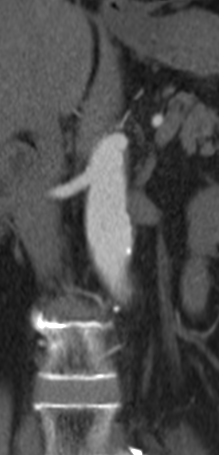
CT angiogram of the abdomen, coronal view.
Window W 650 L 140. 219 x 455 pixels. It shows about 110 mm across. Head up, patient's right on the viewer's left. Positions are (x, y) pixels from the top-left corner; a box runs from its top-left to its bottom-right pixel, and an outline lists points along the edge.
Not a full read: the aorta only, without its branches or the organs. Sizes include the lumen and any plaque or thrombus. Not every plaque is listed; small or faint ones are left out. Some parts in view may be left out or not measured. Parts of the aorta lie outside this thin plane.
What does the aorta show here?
Abdominal aorta: (84, 132)-(135, 269)
- finding: single lumen, without aneurysm or stenosis
- size: up to about 22 mm wide on this picture
- non-calcified plaque or thrombus: (124, 169)